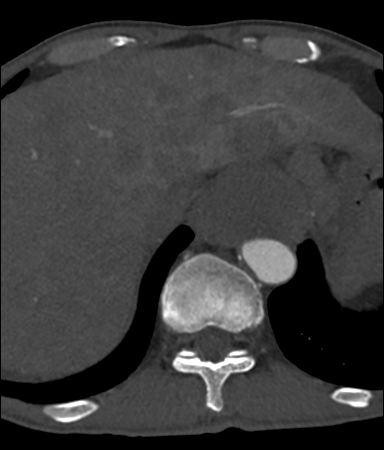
Transverse CT angiogram image through the aorta.
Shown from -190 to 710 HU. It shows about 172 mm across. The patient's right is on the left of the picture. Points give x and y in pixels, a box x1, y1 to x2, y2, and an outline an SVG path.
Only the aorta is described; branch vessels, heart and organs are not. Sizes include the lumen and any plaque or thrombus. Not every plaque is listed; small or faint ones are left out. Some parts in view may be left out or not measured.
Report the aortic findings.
Aorta x1=237 y1=240 x2=294 y2=282: single lumen, without aneurysm or stenosis, about 19 mm wide, cut at a slant. Non-calcified plaque or thrombus: (x=250, y=272), on the right posterior side, near 50 HU.